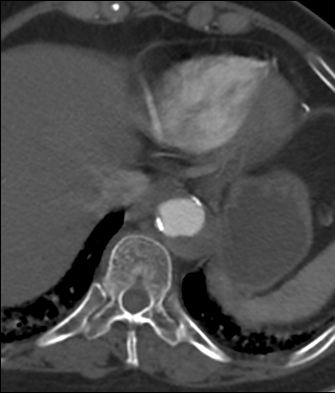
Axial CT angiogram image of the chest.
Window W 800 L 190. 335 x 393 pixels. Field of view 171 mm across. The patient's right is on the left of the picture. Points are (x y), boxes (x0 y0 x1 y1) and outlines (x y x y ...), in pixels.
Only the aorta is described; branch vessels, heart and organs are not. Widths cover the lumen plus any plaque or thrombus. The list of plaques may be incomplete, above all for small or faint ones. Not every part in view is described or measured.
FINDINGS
Descending aorta (157 198 211 252): dissection, with two lumens, 31 x 26 mm. True lumen: outline (174 198 189 198 203 212 201 225 191 235 179 233 172 236 164 232 157 209 162 202), on the right anterior side. False lumen: outline (205 211 211 219 211 235 203 247 194 252 178 252 166 244 162 237 163 233 172 237 179 234 191 236 196 233 204 221), along the left posterior wall, about 60 HU.
Summary:
Dissection of the descending aorta.